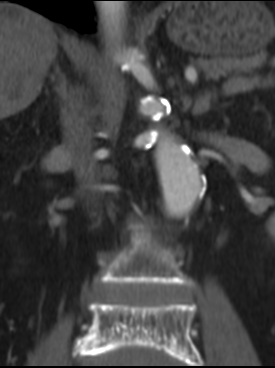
Coronal CT angiography reformat of the abdominal aorta.
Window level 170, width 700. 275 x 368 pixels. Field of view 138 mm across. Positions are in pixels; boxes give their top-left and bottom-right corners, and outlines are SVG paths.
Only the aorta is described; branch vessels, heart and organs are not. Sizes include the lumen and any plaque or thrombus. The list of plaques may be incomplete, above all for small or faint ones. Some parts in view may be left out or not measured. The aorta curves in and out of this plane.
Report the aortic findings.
Abdominal aorta outline M147 119L171 125L175 136L161 137L160 142L169 139L188 145L195 159L201 160L198 171L207 178V191L186 213L168 211L153 159L159 146L144 128Z: no aneurysm, dissection or stenosis, cut off-center by this plane. Patent lumen: outline M164 139H169L179 145L191 162L197 165L199 185L202 189L186 213L175 214L168 211L157 157L159 143Z. Non-calcified plaque or thrombus: outline M148 119L170 125L172 135L162 136L159 129H145L144 127L149 123Z, near 70 HU. Wall calcification: (x=154, y=134); (x=186, y=149); (x=204, y=179).